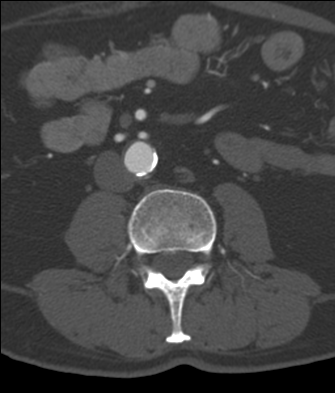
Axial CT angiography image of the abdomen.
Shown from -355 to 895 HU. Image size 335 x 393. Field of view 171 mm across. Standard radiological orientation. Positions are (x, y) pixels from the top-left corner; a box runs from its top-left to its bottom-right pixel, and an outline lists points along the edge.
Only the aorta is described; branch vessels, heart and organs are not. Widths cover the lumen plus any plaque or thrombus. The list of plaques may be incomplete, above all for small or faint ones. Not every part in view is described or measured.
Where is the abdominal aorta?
(124, 141)-(158, 177).
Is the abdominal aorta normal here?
No aneurysm, dissection or stenosis.
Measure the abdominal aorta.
About 18 mm across.
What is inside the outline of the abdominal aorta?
Contrast-filled lumen: outline (137, 141) (148, 145) (152, 154) (150, 164) (140, 171) (134, 172) (127, 168) (124, 156) (128, 148). Calcified plaque: (155, 159), on the left side.